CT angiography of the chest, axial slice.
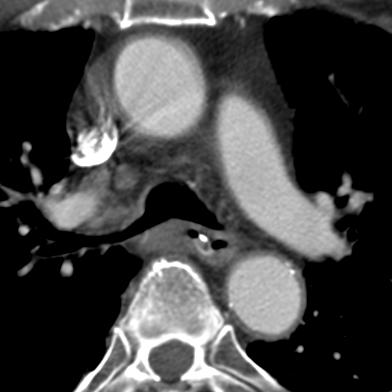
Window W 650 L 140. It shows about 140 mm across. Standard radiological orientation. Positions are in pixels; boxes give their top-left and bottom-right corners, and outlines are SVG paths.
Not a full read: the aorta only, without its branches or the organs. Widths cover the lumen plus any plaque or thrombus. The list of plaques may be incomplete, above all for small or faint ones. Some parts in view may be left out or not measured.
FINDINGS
Ascending aorta x1=115 y1=37 x2=204 y2=136: single lumen, without aneurysm or stenosis, diameter about 34 mm. Lumen: about 290 HU.
Descending thoracic aorta x1=224 y1=255 x2=308 y2=339: not aneurysmal, dissected or narrowed, about 30 mm across. Lumen: outline M267 256L285 263V269L300 289L298 314L279 333H264L245 324L231 307L228 295L230 276L237 265L251 257Z, near 290 HU. Non-calcified plaque or thrombus: (x=233, y=316), on the right posterior side; (x=304, y=293), on the left side. Calcified plaque: (x=292, y=272), on the left anterior side.
IMPRESSION
No aneurysm, dissection or stenosis here. Atherosclerosis, with calcified and non-calcified wall material.